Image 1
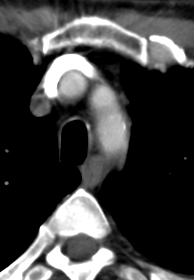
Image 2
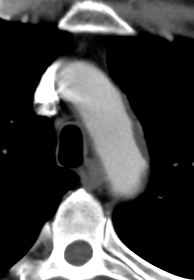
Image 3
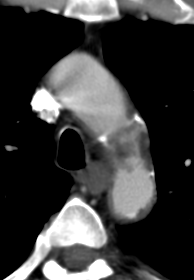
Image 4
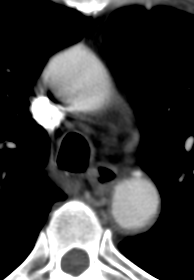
CT angiography of the aorta, axial stack going downward.
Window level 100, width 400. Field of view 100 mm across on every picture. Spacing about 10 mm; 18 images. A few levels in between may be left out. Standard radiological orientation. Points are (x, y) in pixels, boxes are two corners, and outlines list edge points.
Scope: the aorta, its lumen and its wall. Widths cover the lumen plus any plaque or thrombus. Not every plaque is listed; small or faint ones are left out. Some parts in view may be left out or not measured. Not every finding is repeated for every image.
Image 3. Aortic arch outline (73, 50) (90, 54) (111, 71) (123, 84) (147, 128) (150, 163) (157, 175) (157, 189) (153, 206) (136, 221) (115, 221) (111, 217) (109, 203) (110, 187) (116, 174) (135, 151) (133, 141) (115, 134) (99, 140) (90, 124) (65, 107) (45, 86) (45, 75): single lumen, without aneurysm or stenosis, cut lengthwise, about 29 mm wide. Lumen: (93, 95); (133, 191). Non-calcified wall material: (129, 110); (142, 144).
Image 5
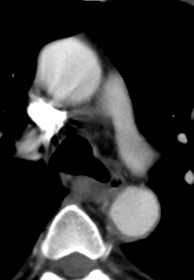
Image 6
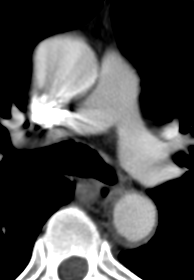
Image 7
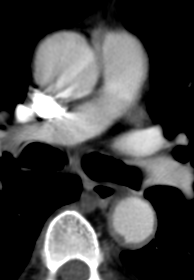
Image 5. Ascending aorta (37, 37)-(100, 101): not aneurysmal, dissected or narrowed, measuring 34 by 31 mm. Descending aorta (105, 187)-(158, 243): not aneurysmal, dissected or narrowed, measuring 30 by 28 mm. Lumen: (135, 211). Non-calcified wall material: (112, 229), along the right posterior wall.
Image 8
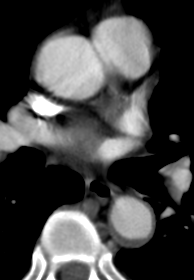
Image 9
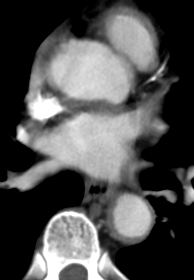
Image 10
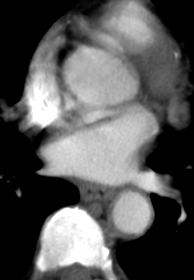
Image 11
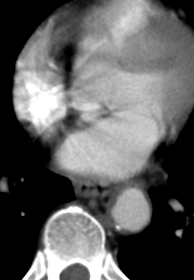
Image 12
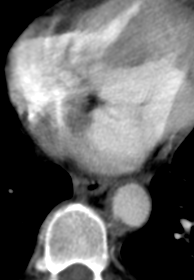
Image 9. Descending aorta (109, 195)-(154, 242): no aneurysm, dissection or stenosis, measuring 26 by 24 mm. Lumen: (132, 217). Non-calcified wall material: (114, 232), along the right posterior wall; (151, 208), on the left anterior side.
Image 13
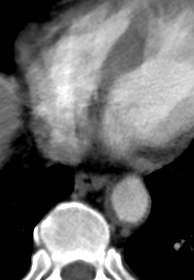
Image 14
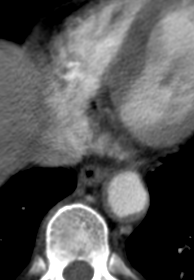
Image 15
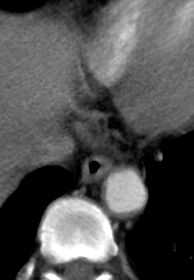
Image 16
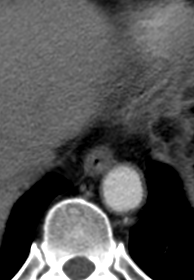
Image 16. Aorta (98, 162)-(147, 216): not aneurysmal, dissected or narrowed, 28 x 26 mm. Lumen: (122, 189). Non-calcified wall material: (100, 187), along the right wall; (134, 211), on the left posterior side.
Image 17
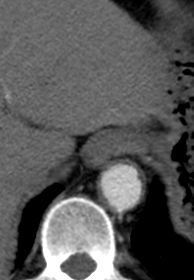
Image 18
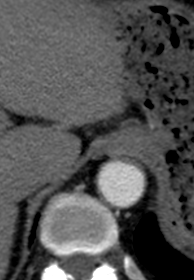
Image 17. Aorta (101, 165)-(140, 209): single lumen, without aneurysm or stenosis, 24 x 20 mm.
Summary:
No dissection or stenosis on these images. Atherosclerosis, with non-calcified plaque or thrombus.